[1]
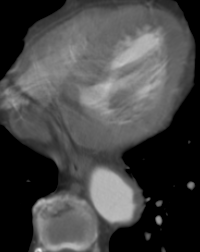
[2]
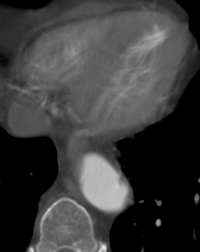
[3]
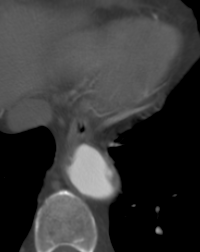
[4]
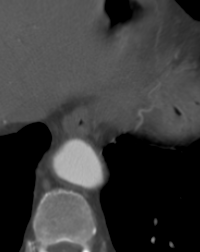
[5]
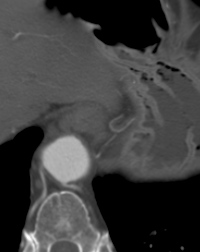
CT angiography of the aorta, axial stack going downward.
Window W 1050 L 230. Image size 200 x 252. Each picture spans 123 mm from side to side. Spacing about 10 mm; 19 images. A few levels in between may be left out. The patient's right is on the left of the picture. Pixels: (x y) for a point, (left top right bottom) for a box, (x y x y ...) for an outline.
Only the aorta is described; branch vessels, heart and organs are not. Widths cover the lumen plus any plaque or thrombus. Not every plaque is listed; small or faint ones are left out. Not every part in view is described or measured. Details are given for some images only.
Image 5. Descending thoracic aorta (42 135 89 183): single lumen, without aneurysm or stenosis, 30 x 28 mm.
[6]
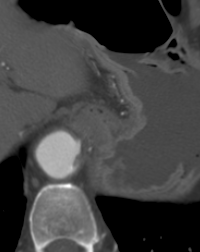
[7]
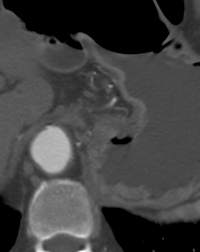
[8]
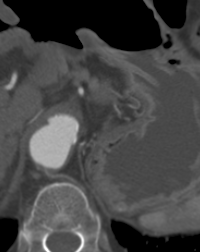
Image 6. Aorta (35 131 80 178): no aneurysm, dissection or stenosis, 30 x 27 mm.
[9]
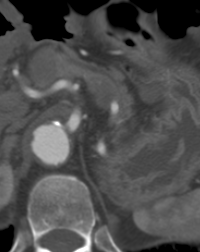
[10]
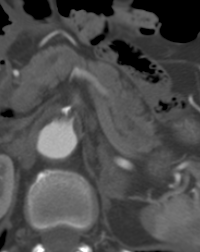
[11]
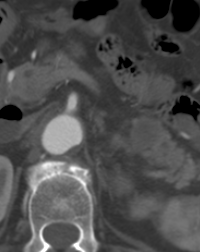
Image 10. Aorta (37 119 77 158): no aneurysm, dissection or stenosis, about 25 mm across.
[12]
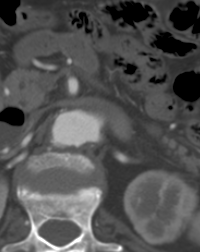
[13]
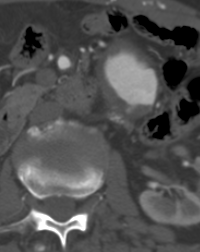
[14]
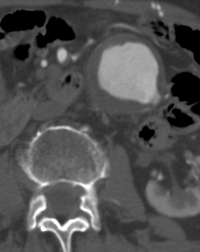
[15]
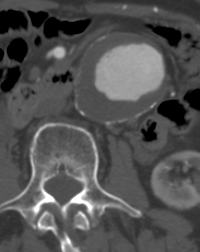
Image 15. Abdominal aorta (74 30 168 126): aneurysm, measuring 63 by 53 mm. Patent lumen: (129 71), on the left anterior side. Non-calcified wall material: (96 104).
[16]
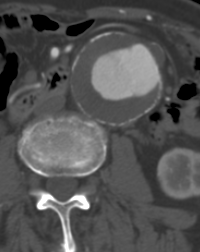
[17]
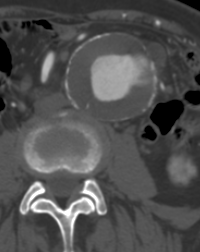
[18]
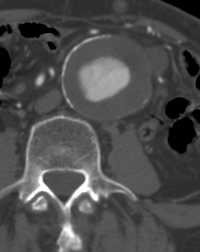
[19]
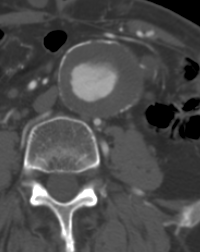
Image 17. Abdominal aorta (66 33 157 121): aneurysmal dilatation, 57 x 55 mm. Patent lumen: (112 76). Non-calcified wall material: (111 111).
Impression:
Aneurysm of the abdominal aorta, seen from images 13 to 19, widest on image 16 (short axis about 57 mm). Calcified plaque and non-calcified plaque or thrombus.